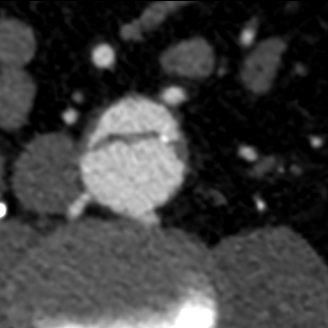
CT angiography of the abdomen, axial slice.
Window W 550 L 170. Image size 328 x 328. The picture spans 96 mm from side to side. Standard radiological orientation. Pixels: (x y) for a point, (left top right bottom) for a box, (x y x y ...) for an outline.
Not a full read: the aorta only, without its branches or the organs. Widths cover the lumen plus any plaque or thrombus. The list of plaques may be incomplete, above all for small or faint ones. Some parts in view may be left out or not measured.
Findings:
Abdominal aorta outline (123 101 148 101 160 106 174 122 181 148 181 180 144 213 116 211 93 199 83 178 83 157 90 148 90 136 101 118): dissection, with two lumens, 34 x 28 mm. True lumen: (133 117), along the anterior wall, about 300 HU. False lumen: outline (131 143 165 144 167 153 181 162 181 180 144 213 130 213 125 208 116 211 99 201 83 178 83 157 88 152 104 152 109 147), on the posterior side, near 300 HU.
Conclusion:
Dissection of the abdominal aorta.